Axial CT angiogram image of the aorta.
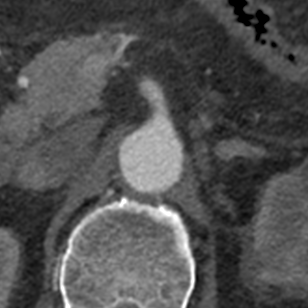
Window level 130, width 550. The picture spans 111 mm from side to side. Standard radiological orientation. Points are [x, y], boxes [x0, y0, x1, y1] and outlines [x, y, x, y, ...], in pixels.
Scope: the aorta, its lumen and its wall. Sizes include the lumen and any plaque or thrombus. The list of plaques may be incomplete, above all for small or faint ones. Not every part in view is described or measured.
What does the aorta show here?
Aorta: [110, 123, 182, 197]
- finding: mild dilatation
- size: diameter about 26 mm
- lumen: near 230 HU
- non-calcified wall material: outline [115, 146, 119, 148, 120, 174, 130, 186, 129, 191, 112, 172, 110, 158], on the right side